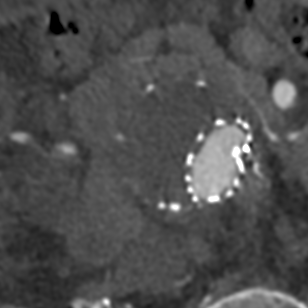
Transverse CT angiogram image through the abdomen.
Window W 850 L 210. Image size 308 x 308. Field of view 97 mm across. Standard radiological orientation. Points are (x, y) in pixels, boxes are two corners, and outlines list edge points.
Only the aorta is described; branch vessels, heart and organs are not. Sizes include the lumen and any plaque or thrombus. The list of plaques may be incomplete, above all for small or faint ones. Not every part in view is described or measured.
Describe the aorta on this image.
Abdominal aorta (111, 63)-(255, 213): aneurysmal, measuring 48 by 45 mm. Patent lumen: outline (221, 122) (235, 125) (250, 138) (248, 143) (241, 141) (231, 151) (239, 167) (236, 175) (240, 185) (233, 185) (229, 196) (225, 195) (225, 188) (219, 196) (198, 194) (189, 182) (190, 159) (221, 128), on the left posterior side, near 370 HU. Non-calcified plaque or thrombus: outline (165, 63) (207, 65) (223, 74) (251, 115) (252, 136) (231, 115) (220, 122) (210, 115) (204, 126) (213, 131) (200, 150) (178, 153) (176, 166) (191, 168) (176, 176) (188, 211) (171, 200) (146, 205) (113, 168) (111, 134) (122, 100) (140, 97) (145, 91) (135, 80). Calcified plaque: (175, 207), along the posterior wall. A stent is in place; its struts show as bright spots around the lumen.